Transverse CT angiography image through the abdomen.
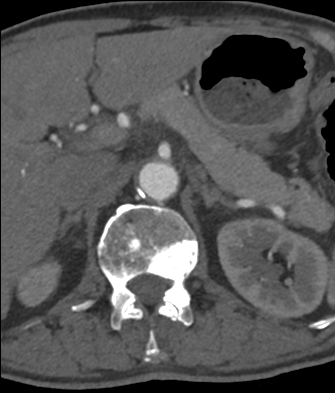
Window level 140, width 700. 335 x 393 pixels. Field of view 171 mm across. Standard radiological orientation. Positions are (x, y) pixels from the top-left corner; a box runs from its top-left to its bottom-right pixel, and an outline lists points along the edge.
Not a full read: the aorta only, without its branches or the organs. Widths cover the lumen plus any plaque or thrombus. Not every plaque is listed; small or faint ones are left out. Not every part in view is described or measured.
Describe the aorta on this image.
Abdominal aorta: outline (152, 156) (169, 157) (181, 169) (181, 190) (172, 201) (148, 202) (141, 198) (136, 191) (136, 169) (145, 159)
- finding: no aneurysm, dissection or stenosis
- size: diameter about 25 mm
- contrast-filled lumen: outline (148, 164) (165, 165) (175, 173) (175, 188) (163, 198) (152, 197) (141, 186) (140, 173), near 290 HU
- non-calcified wall material: (169, 162), nearly circumferential
- calcified plaque: (142, 194), on the right posterior side